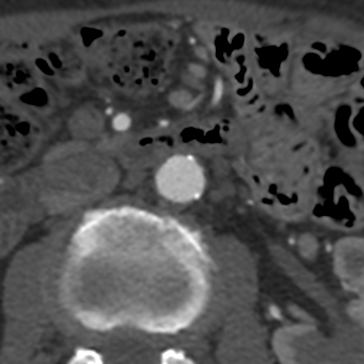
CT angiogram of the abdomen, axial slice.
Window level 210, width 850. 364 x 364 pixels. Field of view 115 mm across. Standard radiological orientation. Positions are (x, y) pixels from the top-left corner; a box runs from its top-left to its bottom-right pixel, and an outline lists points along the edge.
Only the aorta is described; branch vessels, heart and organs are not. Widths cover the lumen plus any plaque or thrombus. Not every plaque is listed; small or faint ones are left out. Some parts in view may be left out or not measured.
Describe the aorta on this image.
Abdominal aorta: outline (180, 154) (192, 154) (203, 167) (203, 186) (196, 199) (172, 199) (159, 190) (157, 175) (161, 167)
- finding: no aneurysm, dissection or stenosis
- size: 15 x 14 mm
- contrast-filled lumen: near 380 HU
- wall calcification: (190, 158), along the anterior wall; (196, 195), on the left posterior side